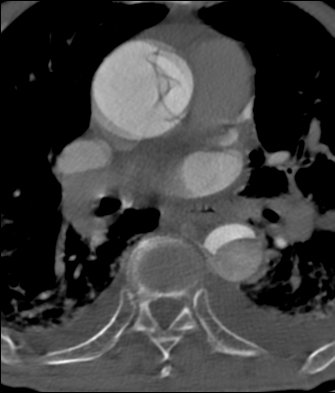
Axial CT angiogram image of the chest.
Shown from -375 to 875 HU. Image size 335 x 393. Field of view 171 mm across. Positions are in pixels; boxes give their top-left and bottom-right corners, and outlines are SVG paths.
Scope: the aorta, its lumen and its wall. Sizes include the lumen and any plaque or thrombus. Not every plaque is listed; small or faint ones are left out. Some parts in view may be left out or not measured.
FINDINGS
Ascending aorta x1=93 y1=41 x2=192 y2=138: dissection, with two lumens, 52 x 49 mm. True lumen: outline M160 50L181 58L192 75L185 81L192 84V93L184 115L174 116L178 121L172 127L156 84H167L165 94L170 83L181 81L168 80L164 74V80L155 79L159 74L155 56Z, along the left wall, about 510 HU. False lumen: outline M131 42L155 47L151 52L155 58L151 63L155 91L166 115L163 120L169 123L161 133L135 138L107 120L93 92L97 72L107 58Z, near 420 HU.
Descending aorta x1=204 y1=224 x2=262 y2=279: dissection, with two lumens, 30 x 28 mm. True lumen: (x=222, y=236), along the right anterior wall. False lumen: outline M258 253L262 256L261 262L251 270L245 279H223L211 265L212 262Z, along the posterior wall, about 220 HU.
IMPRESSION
Dissection of the ascending aorta and descending aorta. The ascending aorta is involved: Stanford type A.